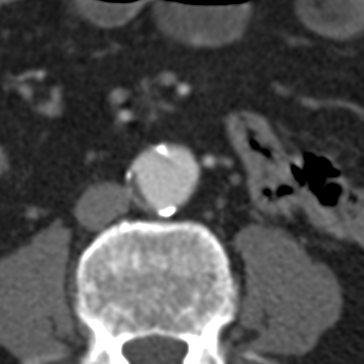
Transverse CT angiogram image through the abdomen.
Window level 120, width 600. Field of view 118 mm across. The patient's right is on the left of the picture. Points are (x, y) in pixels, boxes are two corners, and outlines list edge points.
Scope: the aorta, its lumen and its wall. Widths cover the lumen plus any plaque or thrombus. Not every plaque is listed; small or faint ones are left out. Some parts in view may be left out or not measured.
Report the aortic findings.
Abdominal aorta: (126, 143)-(197, 214)
- finding: not aneurysmal, dissected or narrowed
- size: measuring 24 by 22 mm
- patent lumen: outline (174, 147) (182, 147) (197, 164) (195, 183) (183, 202) (174, 200) (153, 206) (138, 187) (132, 165) (146, 151) (155, 149) (162, 156) (170, 156)
- non-calcified wall material: (136, 192), on the right posterior side
- calcified plaque: (161, 149), on the anterior side; (168, 212), along the posterior wall